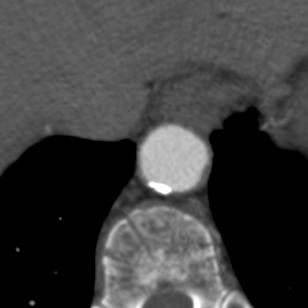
Axial CT angiography image of the chest.
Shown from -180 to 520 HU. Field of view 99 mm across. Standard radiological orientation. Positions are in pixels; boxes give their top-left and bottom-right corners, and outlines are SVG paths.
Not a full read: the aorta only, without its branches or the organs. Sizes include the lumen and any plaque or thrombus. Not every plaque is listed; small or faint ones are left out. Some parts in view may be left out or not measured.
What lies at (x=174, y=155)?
Patent lumen of the descending thoracic aorta.
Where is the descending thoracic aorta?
Outline M163 125H179L192 132L207 149V176L192 191L161 193L151 187L142 174L139 151L146 138Z.
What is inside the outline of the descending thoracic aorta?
Patent lumen: near 330 HU. Wall calcification: (x=163, y=188), on the right posterior side.
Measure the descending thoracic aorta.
Diameter about 23 mm.
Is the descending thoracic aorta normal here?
Single lumen, without aneurysm or stenosis.